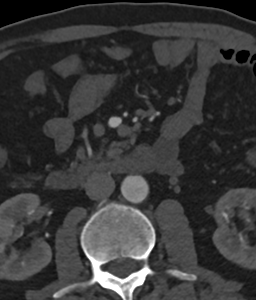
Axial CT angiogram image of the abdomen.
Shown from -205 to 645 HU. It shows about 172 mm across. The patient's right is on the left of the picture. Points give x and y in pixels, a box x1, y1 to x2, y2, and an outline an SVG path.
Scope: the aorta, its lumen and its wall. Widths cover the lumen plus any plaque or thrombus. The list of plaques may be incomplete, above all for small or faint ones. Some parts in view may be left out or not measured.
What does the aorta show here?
Abdominal aorta x1=121 y1=176 x2=147 y2=202: single lumen, without aneurysm or stenosis, measuring 19 by 18 mm.